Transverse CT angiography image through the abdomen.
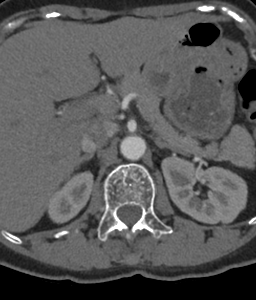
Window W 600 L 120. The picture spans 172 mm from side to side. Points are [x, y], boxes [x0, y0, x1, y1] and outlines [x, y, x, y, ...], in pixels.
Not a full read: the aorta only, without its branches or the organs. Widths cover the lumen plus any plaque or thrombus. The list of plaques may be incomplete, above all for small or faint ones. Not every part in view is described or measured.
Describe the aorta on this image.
Abdominal aorta: outline [128, 137, 140, 138, 144, 143, 143, 152, 137, 158, 127, 157, 122, 152, 122, 142]
- finding: not aneurysmal, dissected or narrowed
- size: 16 x 15 mm